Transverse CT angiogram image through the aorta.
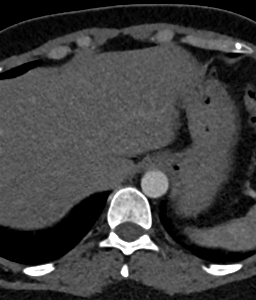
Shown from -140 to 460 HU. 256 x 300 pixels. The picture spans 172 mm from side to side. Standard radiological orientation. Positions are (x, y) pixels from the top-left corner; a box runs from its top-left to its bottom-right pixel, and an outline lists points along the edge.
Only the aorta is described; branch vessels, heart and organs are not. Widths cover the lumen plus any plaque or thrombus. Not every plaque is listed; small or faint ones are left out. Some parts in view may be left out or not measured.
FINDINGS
Aorta (142, 170)-(167, 196): unremarkable, 18 x 17 mm.
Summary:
Normal aorta here.